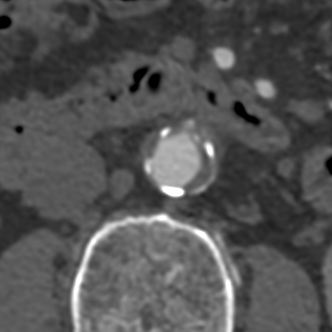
Transverse CT angiography image through the abdomen.
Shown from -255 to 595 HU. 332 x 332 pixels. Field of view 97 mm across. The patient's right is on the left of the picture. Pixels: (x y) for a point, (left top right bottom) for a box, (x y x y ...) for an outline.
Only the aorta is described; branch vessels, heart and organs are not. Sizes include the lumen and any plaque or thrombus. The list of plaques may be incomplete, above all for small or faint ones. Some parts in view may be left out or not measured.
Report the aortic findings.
Abdominal aorta: (143 121 218 196)
- finding: stenosis
- size: about 22 mm across
- patent lumen: (178 160), 35% of the cross-section
- non-calcified plaque or thrombus: (151 145), on the right anterior side; (176 127), on the anterior side; outline (202 152 213 162 215 175 186 194 186 186 200 168), on the left posterior side
- wall calcification: (164 132), along the right anterior wall; (174 192), on the posterior side; (210 150), on the left anterior side